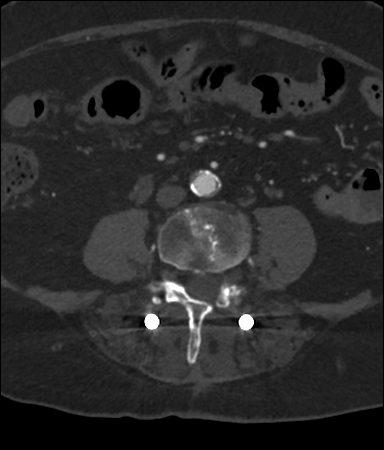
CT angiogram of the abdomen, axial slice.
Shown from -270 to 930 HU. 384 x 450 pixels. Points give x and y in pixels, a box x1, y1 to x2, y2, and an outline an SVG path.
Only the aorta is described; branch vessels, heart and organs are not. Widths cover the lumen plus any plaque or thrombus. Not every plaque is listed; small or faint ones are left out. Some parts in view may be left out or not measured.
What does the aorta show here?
Abdominal aorta outline M204 168L217 173L219 177V190L215 195L209 197L206 194L196 195L189 189V177L195 171Z: no aneurysm, dissection or stenosis. Contrast-filled lumen: outline M197 174H207L218 182L209 195H201L195 189L192 182Z. Wall calcification: (x=192, y=187), on the right side; (x=207, y=172), along the left anterior wall.